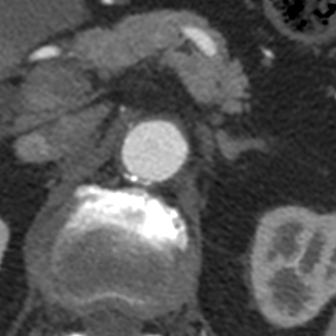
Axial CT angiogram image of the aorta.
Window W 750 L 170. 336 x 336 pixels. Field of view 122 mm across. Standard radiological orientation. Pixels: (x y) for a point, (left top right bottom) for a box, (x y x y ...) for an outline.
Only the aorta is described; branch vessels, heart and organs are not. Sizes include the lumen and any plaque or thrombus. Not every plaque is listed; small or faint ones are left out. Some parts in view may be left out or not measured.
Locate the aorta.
(122 122 184 185).
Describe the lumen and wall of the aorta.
Contrast-filled lumen: about 370 HU.
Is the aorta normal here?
Not aneurysmal, dissected or narrowed.
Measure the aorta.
Measuring 25 by 21 mm.